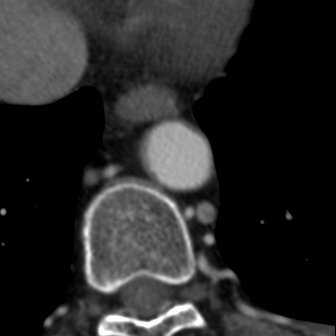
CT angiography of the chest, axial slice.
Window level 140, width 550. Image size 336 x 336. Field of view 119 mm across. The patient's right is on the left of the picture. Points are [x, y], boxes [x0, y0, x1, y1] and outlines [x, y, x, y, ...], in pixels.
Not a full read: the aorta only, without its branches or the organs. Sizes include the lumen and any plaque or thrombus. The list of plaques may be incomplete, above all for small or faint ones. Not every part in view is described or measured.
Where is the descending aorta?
Outline [168, 122, 195, 126, 208, 145, 206, 176, 189, 188, 174, 188, 153, 178, 139, 159, 143, 138, 153, 128].
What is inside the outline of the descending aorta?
Patent lumen: near 230 HU. Non-calcified wall material: [143, 154], along the right wall, near 80 HU.
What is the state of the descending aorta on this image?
No aneurysm, dissection or stenosis.
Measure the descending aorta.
Diameter about 25 mm.